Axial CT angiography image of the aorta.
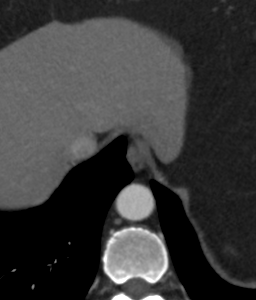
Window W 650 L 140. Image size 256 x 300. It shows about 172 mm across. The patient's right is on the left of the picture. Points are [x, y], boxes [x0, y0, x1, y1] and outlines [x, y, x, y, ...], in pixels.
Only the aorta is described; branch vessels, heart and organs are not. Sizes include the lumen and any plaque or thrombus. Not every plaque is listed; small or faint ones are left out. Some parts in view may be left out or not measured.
Aorta:
Aorta [117, 185, 153, 219]: no aneurysm, dissection or stenosis, diameter about 24 mm. Contrast-filled lumen: near 250 HU.
Conclusion:
No aneurysm, dissection or stenosis here.